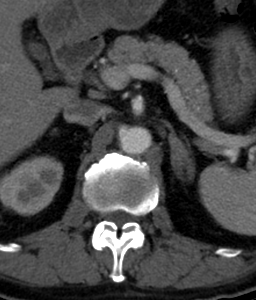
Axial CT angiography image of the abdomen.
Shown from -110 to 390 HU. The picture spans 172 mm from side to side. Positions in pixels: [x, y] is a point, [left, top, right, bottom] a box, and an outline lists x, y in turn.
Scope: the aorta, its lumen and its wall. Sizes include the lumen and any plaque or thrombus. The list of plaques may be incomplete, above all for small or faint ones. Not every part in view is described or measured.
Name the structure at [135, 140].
Patent lumen of the abdominal aorta.
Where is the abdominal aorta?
[120, 128, 150, 153].
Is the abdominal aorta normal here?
Not aneurysmal, dissected or narrowed.
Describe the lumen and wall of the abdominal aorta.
Patent lumen: about 210 HU.
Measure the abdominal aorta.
22 x 17 mm.